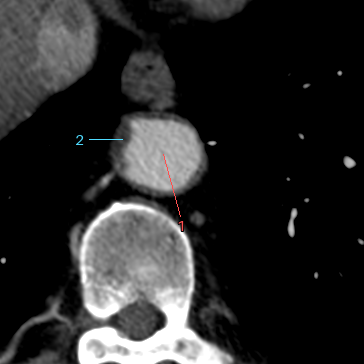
Transverse CT angiography image through the chest.
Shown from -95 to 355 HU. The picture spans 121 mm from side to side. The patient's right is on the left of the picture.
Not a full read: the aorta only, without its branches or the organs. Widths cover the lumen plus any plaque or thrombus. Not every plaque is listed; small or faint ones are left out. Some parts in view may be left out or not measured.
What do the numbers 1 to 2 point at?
1. Patent lumen of the descending aorta.
2. Non-calcified wall material in the descending aorta.
No aneurysm, dissection or stenosis here. Atherosclerosis, with non-calcified plaque or thrombus.